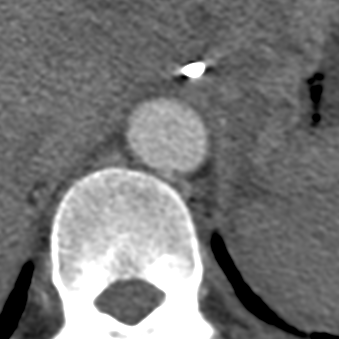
Axial CT angiography image of the aorta.
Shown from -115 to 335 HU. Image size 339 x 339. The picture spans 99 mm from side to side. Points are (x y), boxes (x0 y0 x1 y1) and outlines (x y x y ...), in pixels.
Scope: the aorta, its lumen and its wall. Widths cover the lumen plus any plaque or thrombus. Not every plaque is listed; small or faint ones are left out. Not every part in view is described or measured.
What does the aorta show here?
Aorta: (129 100 206 173)
- finding: single lumen, without aneurysm or stenosis
- size: measuring 24 by 20 mm
- lumen: near 180 HU